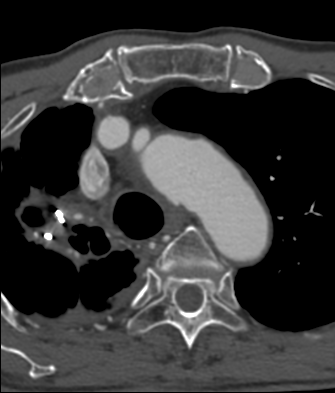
CT angiography of the upper chest, axial slice.
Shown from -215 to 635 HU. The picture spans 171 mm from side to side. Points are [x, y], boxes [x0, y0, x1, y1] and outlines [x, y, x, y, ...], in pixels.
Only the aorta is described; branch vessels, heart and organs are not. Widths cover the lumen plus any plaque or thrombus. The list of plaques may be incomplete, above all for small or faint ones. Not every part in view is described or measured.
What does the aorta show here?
Aortic arch outline [141, 128, 153, 136, 165, 131, 189, 131, 217, 147, 258, 183, 268, 210, 270, 241, 256, 261, 249, 264, 229, 261, 206, 238, 202, 220, 196, 213, 156, 193, 149, 186, 132, 165, 132, 149, 126, 142, 128, 134]: single lumen, without dissection or stenosis; this cut does not show the true width, seen along its length, about 34 mm in width. Non-calcified wall material: [135, 159]; [187, 135]; [254, 185].